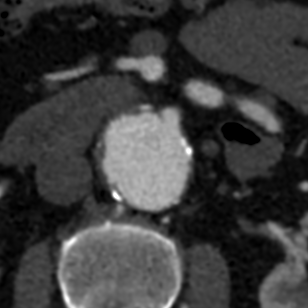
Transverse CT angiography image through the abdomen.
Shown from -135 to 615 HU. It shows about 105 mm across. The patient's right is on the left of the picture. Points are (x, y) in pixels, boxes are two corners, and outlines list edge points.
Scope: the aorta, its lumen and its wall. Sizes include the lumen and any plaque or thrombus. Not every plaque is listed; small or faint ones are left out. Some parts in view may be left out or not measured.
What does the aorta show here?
Abdominal aorta (97, 106)-(191, 209): aneurysmal dilatation, 35 x 32 mm. Patent lumen: about 360 HU. Calcified plaque: (115, 195), along the right posterior wall; (188, 150), along the left wall.